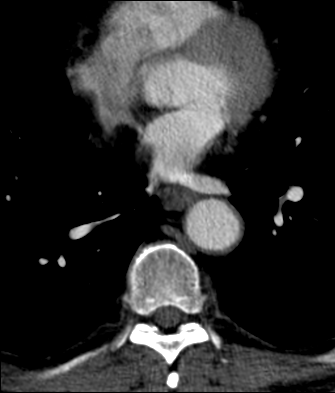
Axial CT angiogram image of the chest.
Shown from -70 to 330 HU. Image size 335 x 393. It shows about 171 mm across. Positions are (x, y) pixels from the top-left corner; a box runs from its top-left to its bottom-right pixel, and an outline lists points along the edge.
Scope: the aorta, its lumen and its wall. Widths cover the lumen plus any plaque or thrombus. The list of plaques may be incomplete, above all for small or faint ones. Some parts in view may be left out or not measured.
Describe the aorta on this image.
Descending thoracic aorta outline (207, 199) (223, 202) (234, 210) (241, 220) (241, 234) (235, 245) (227, 252) (211, 253) (206, 251) (185, 230) (187, 211) (194, 204): single lumen, without aneurysm or stenosis, about 28 mm across. Lumen: about 210 HU.